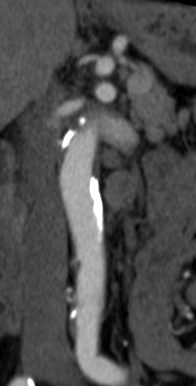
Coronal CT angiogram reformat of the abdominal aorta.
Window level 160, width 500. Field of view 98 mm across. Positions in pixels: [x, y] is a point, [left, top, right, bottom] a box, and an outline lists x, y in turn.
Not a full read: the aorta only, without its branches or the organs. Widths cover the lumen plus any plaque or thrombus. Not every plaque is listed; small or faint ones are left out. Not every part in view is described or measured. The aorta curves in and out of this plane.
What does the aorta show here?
Abdominal aorta: outline [82, 116, 95, 120, 101, 137, 100, 162, 91, 164, 99, 165, 105, 220, 105, 306, 95, 343, 99, 354, 74, 354, 77, 334, 69, 331, 69, 318, 77, 270, 72, 258, 74, 238, 58, 180, 64, 135]
- finding: single lumen, without aneurysm or stenosis
- size: greatest width here about 20 mm
- patent lumen: outline [91, 124, 96, 130, 87, 192, 95, 219, 93, 225, 100, 235, 96, 238, 101, 243, 104, 277, 95, 345, 77, 348, 77, 322, 80, 320, 76, 295, 81, 263, 76, 259, 76, 242, 63, 199, 60, 173, 72, 140]
- non-calcified plaque or thrombus: [74, 302]; outline [93, 165, 99, 166, 101, 174, 98, 178, 91, 173]; [98, 141]
- wall calcification: [67, 138]; [73, 314]; [82, 120]; [97, 197]